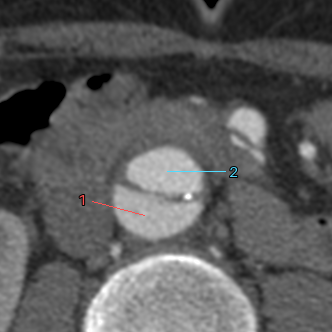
Transverse CT angiography image through the abdomen.
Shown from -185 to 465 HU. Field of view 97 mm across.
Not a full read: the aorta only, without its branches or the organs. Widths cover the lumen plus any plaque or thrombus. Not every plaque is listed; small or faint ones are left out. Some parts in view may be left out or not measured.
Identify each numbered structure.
1. False lumen of the abdominal aorta.
2. True lumen of the abdominal aorta.
Dissection of the abdominal aorta. Calcified plaque.